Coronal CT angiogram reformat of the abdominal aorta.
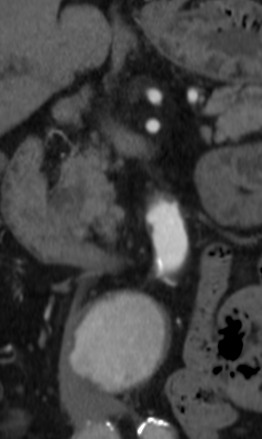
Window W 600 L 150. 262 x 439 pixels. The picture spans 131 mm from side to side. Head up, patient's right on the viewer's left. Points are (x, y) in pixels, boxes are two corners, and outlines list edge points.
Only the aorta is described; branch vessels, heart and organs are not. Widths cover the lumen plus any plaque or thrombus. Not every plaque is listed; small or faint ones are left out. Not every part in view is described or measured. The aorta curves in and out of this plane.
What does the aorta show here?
Abdominal aorta outline (153, 191) (167, 191) (175, 196) (187, 223) (187, 229) (191, 233) (187, 241) (186, 254) (179, 267) (170, 270) (163, 277) (158, 277) (153, 271) (153, 266) (156, 264) (153, 259) (156, 257) (156, 251) (147, 227) (147, 196): single lumen, without aneurysm or stenosis, up to about 19 mm wide on this picture. Patent lumen: (169, 236), near 300 HU. Non-calcified plaque or thrombus: (156, 196), about 40 HU.
Abdominal aorta outline (113, 288) (139, 288) (142, 295) (158, 301) (156, 306) (172, 328) (160, 356) (164, 362) (145, 382) (130, 389) (81, 387) (85, 378) (73, 372) (70, 361) (74, 326) (82, 324) (90, 300) (106, 298) (98, 294): aneurysmal, up to about 43 mm wide on this picture. Non-calcified plaque or thrombus: outline (85, 375) (96, 383) (100, 383) (103, 388) (82, 387); outline (113, 288) (139, 288) (141, 293) (118, 294) (115, 299) (100, 301) (88, 314) (85, 314) (84, 308) (90, 300) (99, 301) (101, 298) (106, 298); (166, 327).